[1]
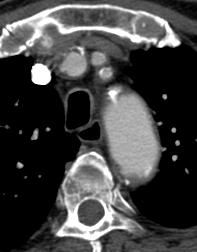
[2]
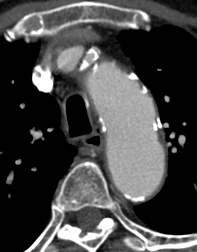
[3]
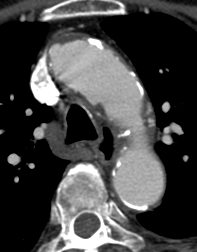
Consecutive axial CT angiography images running from head to feet.
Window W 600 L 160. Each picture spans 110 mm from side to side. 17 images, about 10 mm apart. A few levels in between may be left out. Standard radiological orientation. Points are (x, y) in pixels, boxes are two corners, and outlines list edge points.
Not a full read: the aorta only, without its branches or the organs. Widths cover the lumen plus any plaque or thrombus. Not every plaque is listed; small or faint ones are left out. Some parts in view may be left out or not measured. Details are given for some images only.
Image 1. Aortic arch (102, 88)-(157, 183): no aneurysm, dissection or stenosis, cut lengthwise, about 26 mm wide. Non-calcified wall material: (105, 103); (123, 91). Calcified plaque: (112, 93).
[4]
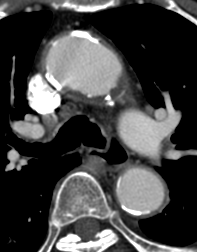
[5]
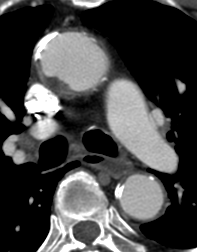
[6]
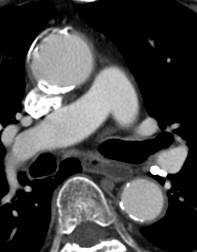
Image 4. Ascending aorta (43, 30)-(124, 105): slightly wide (borderline), with no dissection or stenosis, about 36 mm wide, cut at a slant. Patent lumen: (86, 66). Non-calcified wall material: (81, 96), on the posterior side; (120, 84), on the left posterior side. Calcified plaque: (56, 84), along the right wall; (80, 34), on the anterior side; (108, 97), along the left posterior wall. Descending aorta (115, 163)-(163, 215): no aneurysm, dissection or stenosis, 30 x 26 mm. Patent lumen: (141, 190). Non-calcified wall material: (130, 166), along the right anterior wall. Calcified plaque: (118, 184), on the right side; (137, 213), on the posterior side.
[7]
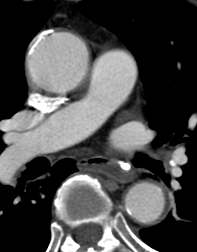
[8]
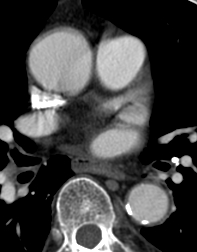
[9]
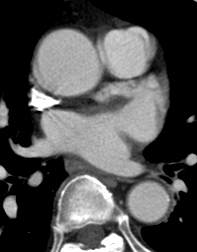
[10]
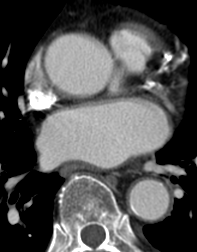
Image 10. Proximal ascending aorta (46, 34)-(111, 93): borderline calibre; not dissected or narrowed, measuring 38 by 33 mm. Descending aorta (130, 180)-(168, 219): single lumen, without aneurysm or stenosis, about 22 mm across. Calcified plaque: (133, 208), on the right posterior side.
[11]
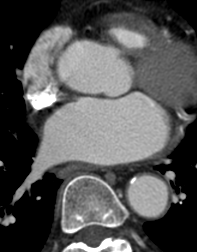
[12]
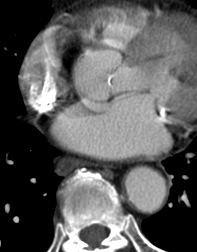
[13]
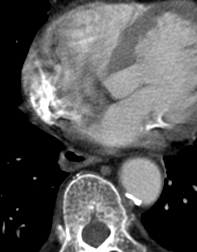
Image 11. Descending aorta (128, 176)-(167, 216): no aneurysm, dissection or stenosis, measuring 24 by 22 mm. Calcified plaque: (133, 180), on the right anterior side.
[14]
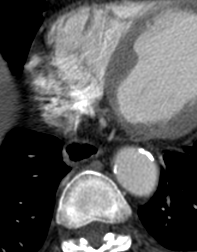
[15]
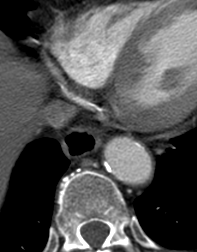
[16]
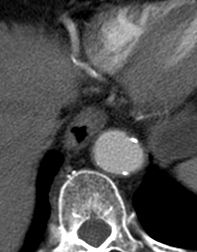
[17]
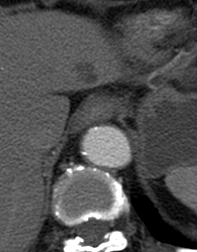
Image 17. Aorta (83, 126)-(130, 166): not aneurysmal, dissected or narrowed, 28 x 22 mm. Calcified plaque: (84, 153), on the right side; (96, 128), along the right anterior wall.
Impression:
Borderline calibre of the ascending aorta, seen from images 4 to 10. No dissection or stenosis on these images. Calcified and non-calcified wall material.